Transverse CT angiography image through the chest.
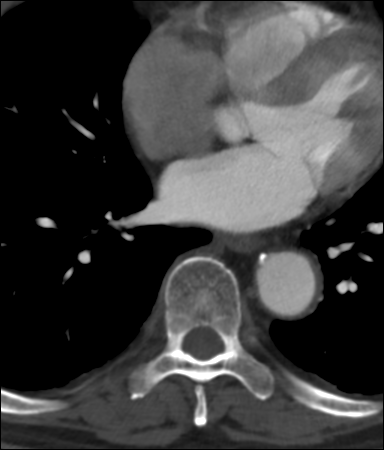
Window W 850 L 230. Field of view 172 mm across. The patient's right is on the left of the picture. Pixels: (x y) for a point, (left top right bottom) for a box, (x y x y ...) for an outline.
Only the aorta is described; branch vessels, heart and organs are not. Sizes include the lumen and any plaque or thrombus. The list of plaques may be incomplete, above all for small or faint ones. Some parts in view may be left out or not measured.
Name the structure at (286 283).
Patent lumen of the descending aorta.
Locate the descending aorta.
(255 249 321 315).
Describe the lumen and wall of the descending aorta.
Patent lumen: outline (279 254 302 257 308 263 314 279 314 290 308 303 293 314 282 314 270 308 260 293 258 272 269 255). Non-calcified wall material: outline (297 251 307 254 320 270 320 294 312 305 309 305 309 302 315 290 314 274 309 263 302 255 298 255), on the left side. Wall calcification: (262 256), on the right anterior side.
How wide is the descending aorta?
About 30 mm across.
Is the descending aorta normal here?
Not aneurysmal, dissected or narrowed.